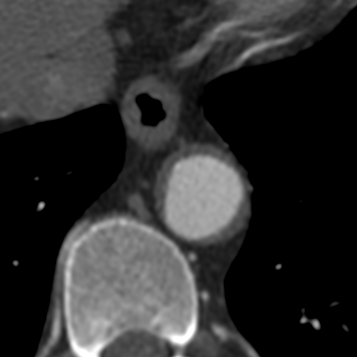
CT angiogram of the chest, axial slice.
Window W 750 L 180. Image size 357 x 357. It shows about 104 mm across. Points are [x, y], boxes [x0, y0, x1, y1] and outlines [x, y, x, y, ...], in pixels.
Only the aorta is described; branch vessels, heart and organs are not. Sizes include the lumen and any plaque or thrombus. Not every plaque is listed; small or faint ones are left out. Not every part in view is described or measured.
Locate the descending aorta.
[157, 146, 248, 242].
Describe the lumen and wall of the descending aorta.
Patent lumen: outline [197, 156, 222, 160, 237, 175, 241, 186, 237, 214, 211, 237, 179, 233, 164, 212, 162, 193, 169, 172, 181, 160], about 290 HU. Non-calcified wall material: [193, 151], on the right anterior side.
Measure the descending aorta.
About 27 mm across.
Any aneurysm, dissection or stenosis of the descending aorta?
No aneurysm, dissection or stenosis.